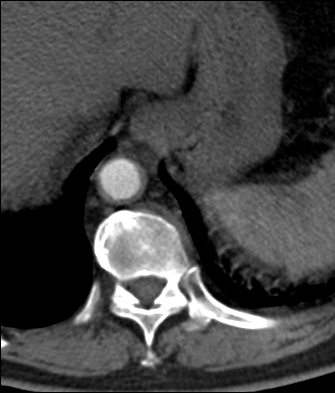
Axial CT angiography image of the aorta.
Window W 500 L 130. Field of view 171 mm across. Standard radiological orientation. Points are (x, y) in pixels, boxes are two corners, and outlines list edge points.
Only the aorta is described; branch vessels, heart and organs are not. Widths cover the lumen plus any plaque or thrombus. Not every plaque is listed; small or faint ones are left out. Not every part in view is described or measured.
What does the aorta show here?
Aorta: (100, 159)-(144, 202)
- finding: single lumen, without aneurysm or stenosis
- size: diameter about 23 mm
- contrast-filled lumen: near 250 HU
- non-calcified plaque or thrombus: (142, 178), on the left side, about 70 HU